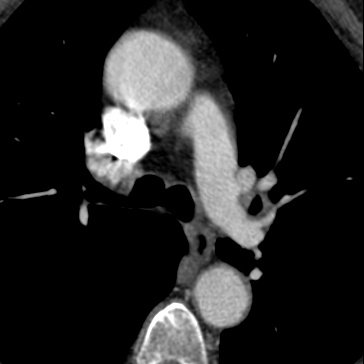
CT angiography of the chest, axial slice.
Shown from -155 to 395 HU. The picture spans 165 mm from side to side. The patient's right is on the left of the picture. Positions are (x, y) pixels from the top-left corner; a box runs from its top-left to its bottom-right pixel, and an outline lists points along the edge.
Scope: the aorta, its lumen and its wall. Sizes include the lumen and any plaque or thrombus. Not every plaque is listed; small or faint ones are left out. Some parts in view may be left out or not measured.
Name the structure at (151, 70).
Patent lumen of the ascending aorta.
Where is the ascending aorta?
Outline (137, 32) (155, 34) (171, 42) (186, 60) (189, 68) (189, 85) (185, 97) (169, 108) (136, 111) (116, 99) (109, 89) (107, 61) (126, 37).
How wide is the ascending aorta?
Diameter about 37 mm.
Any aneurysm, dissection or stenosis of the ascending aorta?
Slightly wide (borderline), with no dissection or stenosis.
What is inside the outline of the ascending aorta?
Patent lumen: about 260 HU.
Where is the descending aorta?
Outline (215, 268) (229, 268) (241, 273) (251, 290) (246, 309) (234, 322) (225, 325) (216, 325) (202, 314) (196, 295) (197, 283).
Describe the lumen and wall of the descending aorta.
Patent lumen: about 220 HU. Non-calcified wall material: outline (238, 273) (246, 278) (251, 290) (250, 297) (247, 297), on the left anterior side.
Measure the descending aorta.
26 x 25 mm.
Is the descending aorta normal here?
Single lumen, without aneurysm or stenosis.